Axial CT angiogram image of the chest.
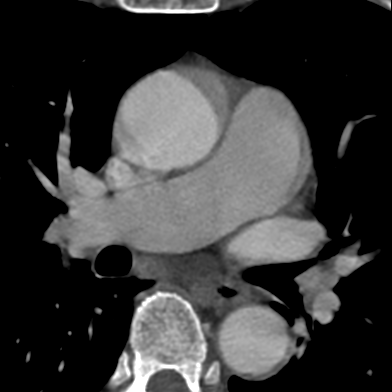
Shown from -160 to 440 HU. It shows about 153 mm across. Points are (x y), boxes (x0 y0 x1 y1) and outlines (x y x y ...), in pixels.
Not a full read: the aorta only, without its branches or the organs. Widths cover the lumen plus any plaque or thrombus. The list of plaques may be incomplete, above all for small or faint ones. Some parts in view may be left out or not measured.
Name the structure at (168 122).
Patent lumen of the ascending aorta.
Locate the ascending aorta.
Outline (178 63 203 67 218 79 226 97 226 112 220 135 204 158 171 172 159 172 118 139 118 113 123 99 137 84 159 70).
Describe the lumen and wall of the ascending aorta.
Patent lumen: about 230 HU. Non-calcified plaque or thrombus: outline (178 63 203 67 218 79 226 97 225 117 222 118 216 112 210 97 187 74 183 76 171 68), along the left anterior wall.
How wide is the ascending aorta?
About 42 mm across.
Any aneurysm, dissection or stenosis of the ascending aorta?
Mild dilatation; no dissection or stenosis.
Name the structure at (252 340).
Patent lumen of the descending thoracic aorta.
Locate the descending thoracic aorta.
Outline (247 306 269 308 283 322 283 331 288 337 285 355 264 372 238 372 224 360 219 348 219 332 224 320 231 313).
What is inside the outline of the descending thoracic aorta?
Patent lumen: about 220 HU.
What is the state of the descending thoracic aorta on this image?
Single lumen, without aneurysm or stenosis.
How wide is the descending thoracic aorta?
Diameter about 27 mm.